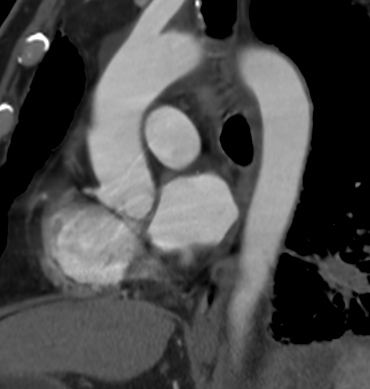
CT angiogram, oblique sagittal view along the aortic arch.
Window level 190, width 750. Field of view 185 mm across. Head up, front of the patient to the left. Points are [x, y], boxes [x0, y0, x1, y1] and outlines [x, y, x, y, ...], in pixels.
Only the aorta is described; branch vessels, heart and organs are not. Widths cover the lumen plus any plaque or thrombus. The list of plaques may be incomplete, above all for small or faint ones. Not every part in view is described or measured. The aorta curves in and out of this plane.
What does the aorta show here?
Aorta from the ascending part to the arch outline [135, 31, 159, 31, 160, 33, 180, 33, 189, 36, 197, 44, 199, 56, 189, 70, 165, 85, 141, 111, 138, 119, 138, 146, 142, 157, 93, 157, 89, 136, 97, 125, 95, 97, 98, 84, 112, 59]: no aneurysm, dissection or stenosis, up to about 29 mm wide on this picture.
Descending thoracic aorta outline [253, 51, 279, 56, 291, 67, 306, 98, 308, 124, 283, 242, 270, 254, 262, 282, 249, 301, 255, 305, 254, 314, 239, 318, 225, 311, 229, 303, 238, 302, 237, 295, 251, 281, 243, 259, 265, 152, 261, 106, 242, 71, 245, 56]: not aneurysmal, dissected or narrowed, up to about 23 mm wide on this picture.